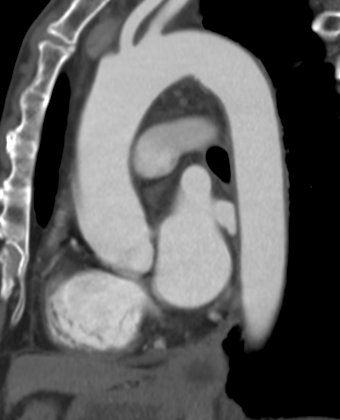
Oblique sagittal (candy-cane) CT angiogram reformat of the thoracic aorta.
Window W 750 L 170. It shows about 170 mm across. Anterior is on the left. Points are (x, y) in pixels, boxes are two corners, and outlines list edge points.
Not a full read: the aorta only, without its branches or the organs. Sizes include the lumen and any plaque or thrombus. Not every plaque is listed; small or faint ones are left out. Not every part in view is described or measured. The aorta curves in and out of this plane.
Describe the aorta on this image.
Aorta from the ascending part to the descending thoracic part: outline (176, 31) (230, 41) (250, 56) (268, 84) (281, 158) (284, 255) (277, 303) (260, 337) (248, 325) (241, 297) (241, 226) (228, 114) (219, 96) (193, 75) (157, 94) (129, 144) (129, 183) (149, 231) (144, 252) (98, 253) (78, 218) (78, 134) (100, 61) (120, 46)
- finding: no aneurysm, dissection or stenosis
- size: up to about 31 mm wide on this picture